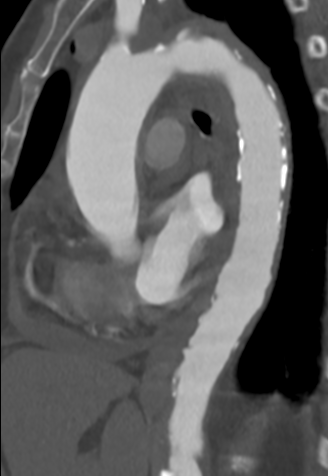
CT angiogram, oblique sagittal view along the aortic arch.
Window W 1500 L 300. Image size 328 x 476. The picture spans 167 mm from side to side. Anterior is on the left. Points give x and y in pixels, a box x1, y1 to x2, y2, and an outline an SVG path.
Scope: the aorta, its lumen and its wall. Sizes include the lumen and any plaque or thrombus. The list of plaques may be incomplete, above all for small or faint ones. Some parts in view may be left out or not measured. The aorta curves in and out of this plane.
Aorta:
Aorta from the ascending part to the descending thoracic part x1=66 y1=20 x2=291 y2=475: borderline calibre in the ascending part; not dissected or narrowed, up to about 35 mm wide on this picture. Patent lumen: (x=106, y=136), about 630 HU. Non-calcified wall material: outline M192 322L197 325L196 330L189 339V345L182 351L183 360L173 373L170 367L174 360L173 355L177 352L174 347L183 340L181 335L188 333L187 330L191 327Z; outline M194 20H210L219 24L229 34L228 37L240 42L243 49L230 50L223 42L209 36L198 39L192 37L187 28L178 33L176 41L170 46L164 42V34L169 30L182 28Z; outline M213 72L226 81L234 102V113L238 124L235 134L237 139V160L235 161L233 160L235 153L231 151L232 144L228 140V131L224 124L228 120L219 109L221 106L219 105L217 79L210 76Z. Calcified plaque: (x=125, y=49); (x=160, y=48); (x=164, y=475); (x=241, y=143); (x=284, y=169).
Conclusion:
Borderline calibre of the ascending aorta. Calcified and non-calcified wall material.